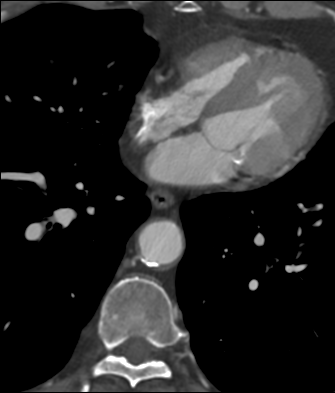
Transverse CT angiography image through the chest.
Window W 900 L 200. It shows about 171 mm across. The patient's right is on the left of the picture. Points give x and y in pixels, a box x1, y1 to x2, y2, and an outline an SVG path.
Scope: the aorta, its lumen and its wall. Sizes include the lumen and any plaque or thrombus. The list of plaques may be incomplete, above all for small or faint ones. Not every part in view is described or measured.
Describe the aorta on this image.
Descending thoracic aorta: x1=139 y1=221 x2=181 y2=266
- finding: single lumen, without aneurysm or stenosis
- size: 25 x 21 mm
- contrast-filled lumen: about 350 HU
- wall calcification: (x=151, y=264), on the right posterior side